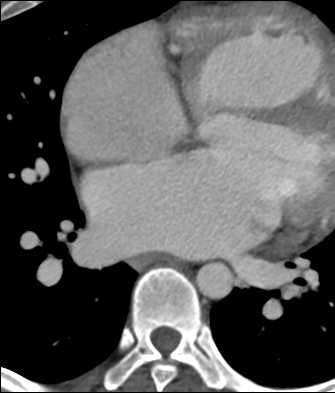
Transverse CT angiography image through the chest.
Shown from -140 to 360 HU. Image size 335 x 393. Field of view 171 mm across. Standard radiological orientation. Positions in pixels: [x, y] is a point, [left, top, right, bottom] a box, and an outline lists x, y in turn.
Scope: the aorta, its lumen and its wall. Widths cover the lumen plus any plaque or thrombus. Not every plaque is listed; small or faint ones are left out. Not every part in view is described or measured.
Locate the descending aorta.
Outline [211, 263, 221, 263, 231, 275, 230, 289, 224, 295, 207, 295, 198, 285, 199, 271].
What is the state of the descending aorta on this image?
Normal.
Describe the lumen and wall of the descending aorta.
Patent lumen: about 180 HU.
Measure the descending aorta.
Diameter about 18 mm.